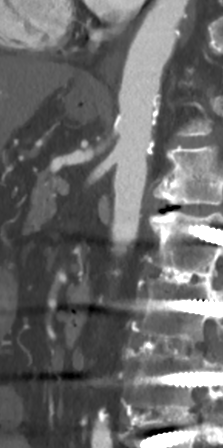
CT angiography of the abdomen, sagittal view.
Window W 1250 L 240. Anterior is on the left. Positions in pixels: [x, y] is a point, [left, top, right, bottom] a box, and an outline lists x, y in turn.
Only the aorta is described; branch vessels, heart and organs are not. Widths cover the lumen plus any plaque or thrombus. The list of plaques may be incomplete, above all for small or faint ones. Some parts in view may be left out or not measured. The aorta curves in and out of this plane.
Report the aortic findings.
Aorta from the descending thoracic part to the abdominal part outline [156, 0, 193, 0, 161, 66, 139, 229, 116, 267, 110, 246, 116, 242, 114, 148, 120, 136, 114, 135, 113, 122, 121, 111, 119, 94, 139, 22]: no aneurysm, dissection or stenosis. Wall calcification: [118, 119]; [149, 151]; [155, 113]; [177, 32].